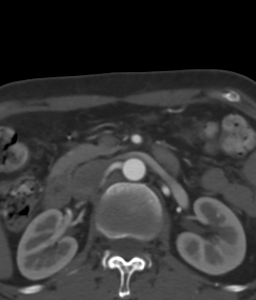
Axial CT angiogram image of the abdomen.
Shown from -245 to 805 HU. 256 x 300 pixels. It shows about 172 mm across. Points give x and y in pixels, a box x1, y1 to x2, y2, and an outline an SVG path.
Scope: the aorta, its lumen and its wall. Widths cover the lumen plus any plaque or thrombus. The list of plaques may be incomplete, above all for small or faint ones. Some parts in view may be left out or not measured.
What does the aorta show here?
[{"segment": "abdominal aorta", "location": "x1=122 y1=158 x2=145 y2=180", "finding": "unremarkable", "size": "16 x 15 mm", "lumen": "near 510 HU"}]